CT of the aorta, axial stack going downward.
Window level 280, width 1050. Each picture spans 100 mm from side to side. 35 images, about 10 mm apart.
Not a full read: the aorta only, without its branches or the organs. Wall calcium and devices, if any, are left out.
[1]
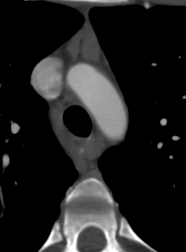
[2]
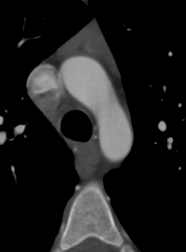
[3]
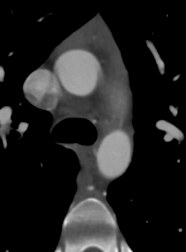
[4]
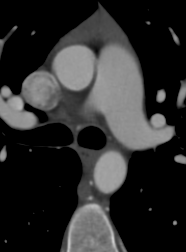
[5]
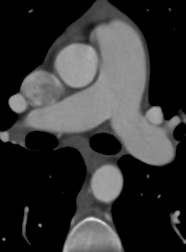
Images 1 to 5: ascending aorta, aortic arch and descending thoracic aorta.
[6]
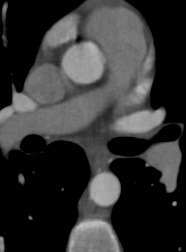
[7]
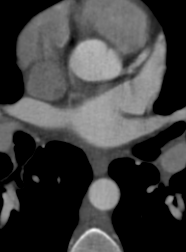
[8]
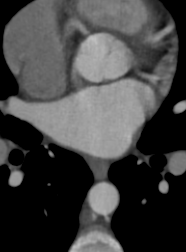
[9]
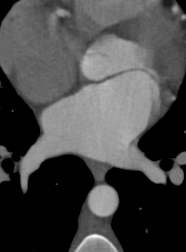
Images 6-9 pass through the ascending aorta and descending thoracic aorta.
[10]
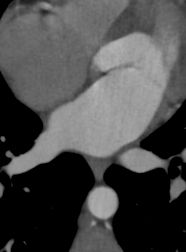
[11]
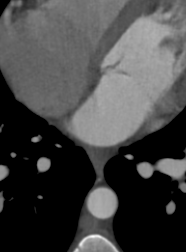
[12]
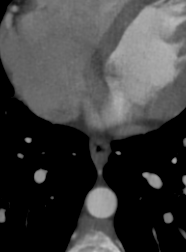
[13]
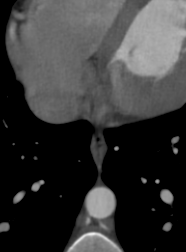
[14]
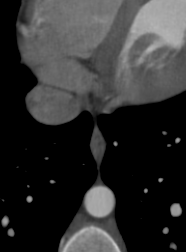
Images 10-14 pass through the descending thoracic aorta.
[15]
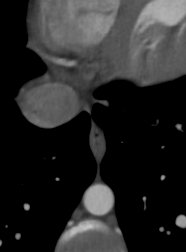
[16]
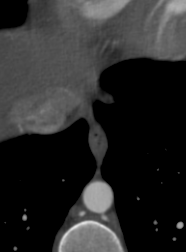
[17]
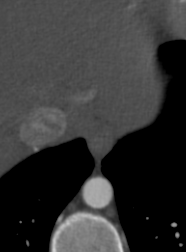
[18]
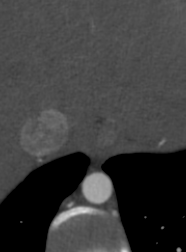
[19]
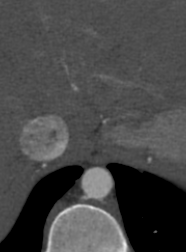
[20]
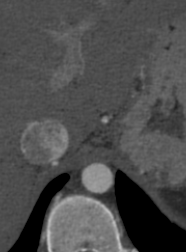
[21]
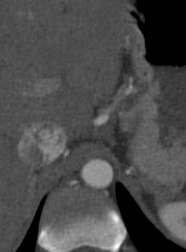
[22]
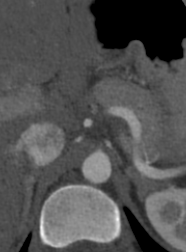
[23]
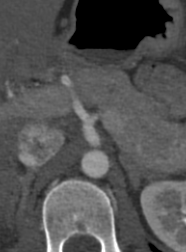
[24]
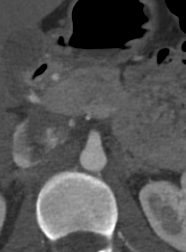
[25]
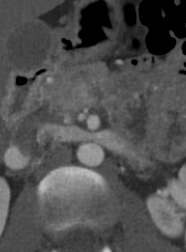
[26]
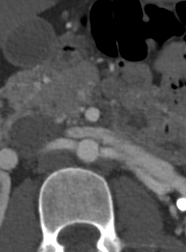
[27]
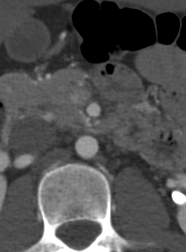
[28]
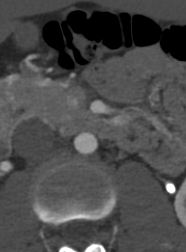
Images 26 to 28: abdominal aorta.
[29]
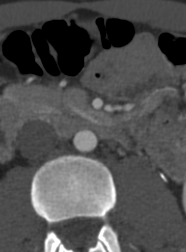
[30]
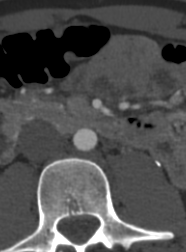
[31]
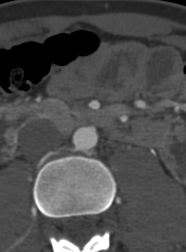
Images 29-31 pass through the abdominal aorta.
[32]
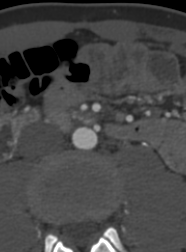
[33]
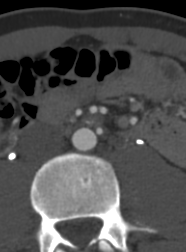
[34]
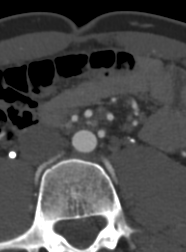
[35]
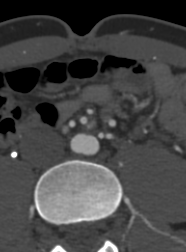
Images 32-35 pass through the abdominal aorta and aortic bifurcation.
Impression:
Contrast-enhanced, arterial phase. The aortic blood measures about 400 HU. Normal aorta of an adult under 30.